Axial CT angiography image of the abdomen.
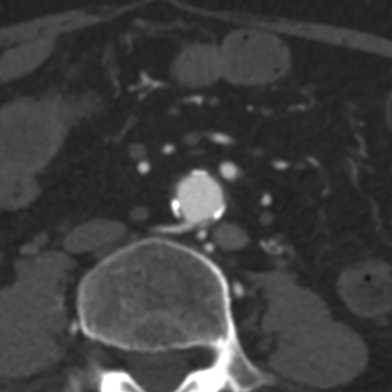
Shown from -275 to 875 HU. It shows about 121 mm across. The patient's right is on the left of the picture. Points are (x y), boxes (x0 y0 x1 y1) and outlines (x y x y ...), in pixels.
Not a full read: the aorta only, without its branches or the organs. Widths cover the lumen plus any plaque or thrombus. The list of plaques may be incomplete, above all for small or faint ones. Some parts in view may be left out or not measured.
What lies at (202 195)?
Lumen of the abdominal aorta.
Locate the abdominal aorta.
(172 168 226 225).
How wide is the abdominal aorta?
About 17 mm across.
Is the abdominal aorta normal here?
No aneurysm, dissection or stenosis.
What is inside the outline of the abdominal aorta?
Lumen: outline (188 175 210 176 219 183 223 196 223 201 199 225 185 222 182 208 185 196 177 192 177 183), about 540 HU. Wall calcification: (175 205), along the right wall; (217 214), on the left posterior side.